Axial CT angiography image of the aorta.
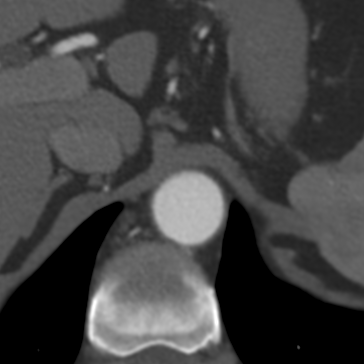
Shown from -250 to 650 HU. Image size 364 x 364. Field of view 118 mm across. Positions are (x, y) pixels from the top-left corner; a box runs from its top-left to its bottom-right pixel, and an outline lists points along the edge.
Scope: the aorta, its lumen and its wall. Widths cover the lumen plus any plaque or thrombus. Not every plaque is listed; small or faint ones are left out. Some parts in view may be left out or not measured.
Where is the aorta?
(153, 171)-(222, 244).
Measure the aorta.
Diameter about 23 mm.
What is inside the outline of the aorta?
Lumen: about 400 HU.
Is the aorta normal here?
Not aneurysmal, dissected or narrowed.